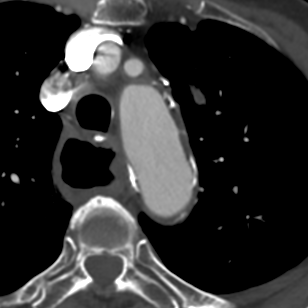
Axial CT angiogram image of the upper chest.
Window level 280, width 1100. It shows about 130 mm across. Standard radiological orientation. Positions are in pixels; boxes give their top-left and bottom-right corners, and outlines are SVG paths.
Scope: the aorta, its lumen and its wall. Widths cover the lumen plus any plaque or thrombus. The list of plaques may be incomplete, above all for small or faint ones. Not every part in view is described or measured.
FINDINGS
Aortic arch x1=121 y1=87 x2=196 y2=216: no aneurysm, dissection or stenosis, seen along its length, about 25 mm in width. Contrast-filled lumen: near 430 HU. Wall calcification: (x=132, y=179); (x=172, y=104); (x=193, y=164).
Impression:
No aneurysm, dissection or stenosis here. Atherosclerosis, with aortic wall calcification.